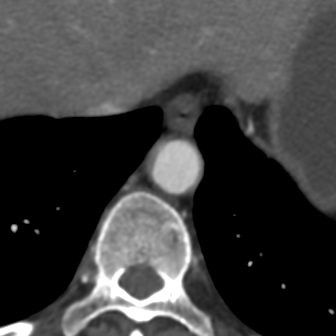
CT angiography of the chest, axial slice.
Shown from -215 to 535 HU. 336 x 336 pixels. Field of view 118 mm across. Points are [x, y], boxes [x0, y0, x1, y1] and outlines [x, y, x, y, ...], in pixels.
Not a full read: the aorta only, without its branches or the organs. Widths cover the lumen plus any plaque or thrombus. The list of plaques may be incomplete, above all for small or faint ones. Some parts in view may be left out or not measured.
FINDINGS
Descending thoracic aorta outline [167, 138, 187, 140, 200, 153, 200, 178, 188, 191, 167, 193, 149, 179, 149, 152]: not aneurysmal, dissected or narrowed, measuring 20 by 19 mm. Patent lumen: [177, 167]. Non-calcified wall material: [152, 156], on the right side.
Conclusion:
No aneurysm, dissection or stenosis here. Atherosclerosis, with non-calcified plaque or thrombus.